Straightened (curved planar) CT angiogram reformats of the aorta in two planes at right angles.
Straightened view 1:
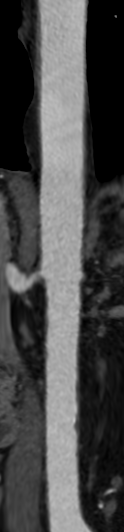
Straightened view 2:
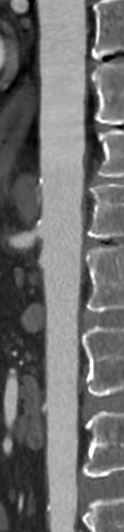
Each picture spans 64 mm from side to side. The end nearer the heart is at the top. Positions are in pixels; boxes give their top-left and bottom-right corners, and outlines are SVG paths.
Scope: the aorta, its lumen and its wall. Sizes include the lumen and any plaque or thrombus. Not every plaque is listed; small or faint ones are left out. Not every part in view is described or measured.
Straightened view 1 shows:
Aorta from the descending thoracic part to the abdominal part x1=37 y1=0 x2=90 y2=531: single lumen, without aneurysm or stenosis, up to about 22 mm wide on this picture.
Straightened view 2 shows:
Aorta from the descending thoracic part to the abdominal part x1=34 y1=0 x2=85 y2=531: single lumen, without aneurysm or stenosis, greatest width here about 22 mm. Calcified plaque: (x=49, y=507).
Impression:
No aneurysm, dissection or stenosis here. Atherosclerosis, with aortic wall calcification.